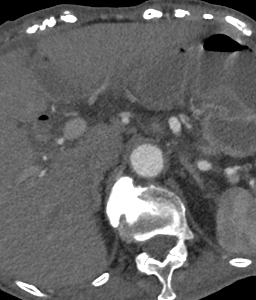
Axial CT angiography image of the aorta.
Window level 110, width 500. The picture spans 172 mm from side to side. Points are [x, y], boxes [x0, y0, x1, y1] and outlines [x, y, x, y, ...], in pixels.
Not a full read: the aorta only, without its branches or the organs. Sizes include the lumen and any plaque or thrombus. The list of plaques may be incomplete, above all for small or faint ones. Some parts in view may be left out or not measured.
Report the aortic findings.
Aorta: [131, 145, 162, 175]
- finding: no aneurysm, dissection or stenosis
- size: 22 x 21 mm